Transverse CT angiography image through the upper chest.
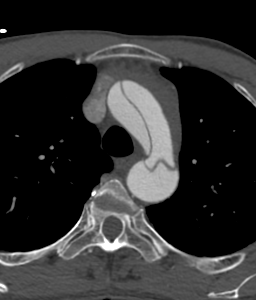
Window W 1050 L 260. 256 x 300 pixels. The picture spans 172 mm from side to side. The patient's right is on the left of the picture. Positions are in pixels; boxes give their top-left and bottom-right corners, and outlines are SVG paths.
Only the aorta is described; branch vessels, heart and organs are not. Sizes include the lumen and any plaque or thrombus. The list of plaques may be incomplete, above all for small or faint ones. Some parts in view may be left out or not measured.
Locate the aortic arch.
x1=108 y1=73 x2=178 y2=201.
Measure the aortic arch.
Seen along its length, about 39 mm in width.
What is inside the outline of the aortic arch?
True lumen: outline M130 81L146 89L158 103L169 129L173 166L169 165L163 159H159L150 170L144 165L143 162L151 156V136L137 107L125 95L121 87V84Z. False lumen: outline M118 85H120L121 91L137 110L145 123L150 141L149 154L146 153L140 142L113 115L109 108V91L112 87Z; outline M139 161H142L143 165L149 171H152L161 163L169 170L177 171L176 185L168 196L157 201H146L132 193L127 185V177L130 169Z. Non-calcified plaque or thrombus: outline M143 73H150L158 78L169 89L173 97L175 106L174 111L178 120V147L174 152L169 125L159 103L146 88L130 79Z, near 60 HU.
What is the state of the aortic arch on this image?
Dissection.